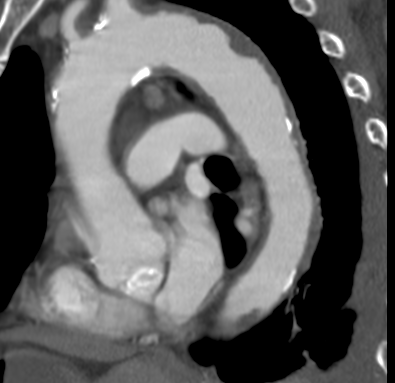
Oblique sagittal (candy-cane) CT angiography reformat of the thoracic aorta.
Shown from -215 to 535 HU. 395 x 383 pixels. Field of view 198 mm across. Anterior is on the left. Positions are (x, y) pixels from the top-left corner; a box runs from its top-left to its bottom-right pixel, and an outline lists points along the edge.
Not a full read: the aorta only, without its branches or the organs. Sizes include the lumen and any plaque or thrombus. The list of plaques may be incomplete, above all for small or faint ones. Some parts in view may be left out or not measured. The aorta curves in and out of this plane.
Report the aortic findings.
Aorta from the ascending part to the descending thoracic part (48, 0)-(320, 338): wider than usual in the arch and in the descending part, up to about 38 mm wide on this picture. Non-calcified wall material: outline (221, 302) (224, 303) (222, 316) (225, 321) (231, 322) (254, 309) (258, 310) (259, 314) (249, 322) (246, 330) (226, 337) (218, 337) (211, 332) (208, 323) (212, 312); outline (132, 0) (144, 6) (177, 4) (225, 21) (257, 46) (277, 77) (272, 78) (256, 58) (236, 53) (230, 47) (230, 37) (218, 25) (198, 23) (194, 16) (185, 12) (162, 9) (147, 15) (136, 10); outline (313, 211) (318, 215) (320, 222) (319, 235) (317, 242) (312, 246) (313, 250) (305, 270) (298, 276) (298, 264) (304, 253). Wall calcification: (55, 94); (102, 24); (142, 74); (289, 126); (290, 281).